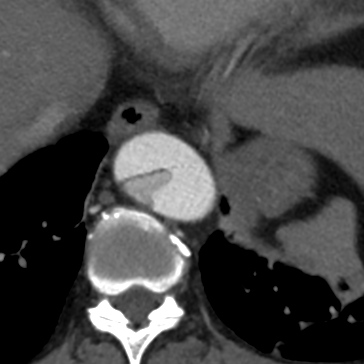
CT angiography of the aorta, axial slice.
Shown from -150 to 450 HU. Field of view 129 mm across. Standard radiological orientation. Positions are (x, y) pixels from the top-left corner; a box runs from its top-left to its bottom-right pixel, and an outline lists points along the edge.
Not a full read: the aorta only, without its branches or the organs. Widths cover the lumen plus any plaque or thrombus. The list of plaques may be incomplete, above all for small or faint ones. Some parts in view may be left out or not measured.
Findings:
Aorta (115, 132)-(214, 219): dissected, with a true and a false lumen, short axis about 26 mm (oblique cut). True lumen: outline (166, 171) (169, 180) (161, 186) (153, 201) (139, 201) (124, 186) (131, 179), on the right posterior side, near 210 HU. False lumen: (189, 193), nearly circumferential, near 310 HU.
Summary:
Dissection of the aorta.